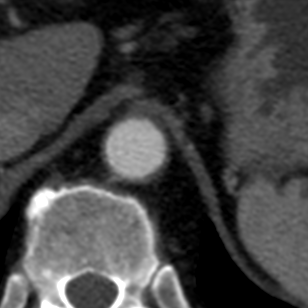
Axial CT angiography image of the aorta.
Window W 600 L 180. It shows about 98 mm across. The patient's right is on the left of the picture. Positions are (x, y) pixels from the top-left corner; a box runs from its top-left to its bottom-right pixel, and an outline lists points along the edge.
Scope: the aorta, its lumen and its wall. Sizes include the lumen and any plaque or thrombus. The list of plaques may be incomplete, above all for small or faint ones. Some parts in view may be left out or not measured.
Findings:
Aorta outline (125, 114) (147, 114) (155, 118) (170, 137) (166, 167) (146, 182) (125, 182) (117, 178) (102, 159) (102, 137) (106, 129): single lumen, without aneurysm or stenosis, 22 x 22 mm. Patent lumen: outline (131, 118) (151, 122) (164, 139) (162, 162) (142, 178) (117, 173) (106, 154) (110, 131), about 270 HU.
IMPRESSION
No aneurysm, dissection or stenosis here.